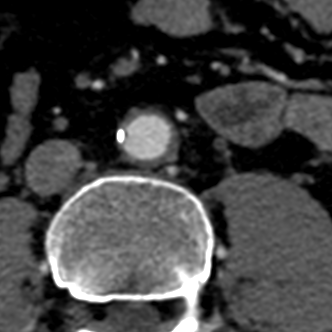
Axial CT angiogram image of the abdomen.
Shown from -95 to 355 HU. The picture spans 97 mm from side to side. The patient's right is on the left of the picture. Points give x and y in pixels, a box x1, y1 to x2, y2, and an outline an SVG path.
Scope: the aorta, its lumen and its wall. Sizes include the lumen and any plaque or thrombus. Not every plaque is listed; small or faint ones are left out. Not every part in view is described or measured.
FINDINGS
Abdominal aorta outline M139 116H155L167 125L165 149L150 159L134 156L118 140V130Z: not aneurysmal, dissected or narrowed, measuring 15 by 12 mm. Lumen: near 220 HU. Calcified plaque: (x=120, y=135), along the right wall.
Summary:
No aneurysm, dissection or stenosis here. Atherosclerosis, with calcified plaque.